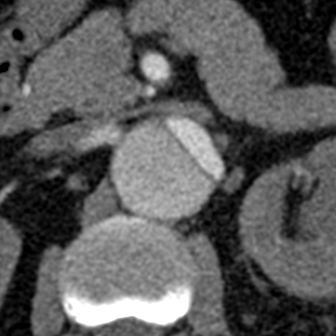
Transverse CT angiography image through the abdomen.
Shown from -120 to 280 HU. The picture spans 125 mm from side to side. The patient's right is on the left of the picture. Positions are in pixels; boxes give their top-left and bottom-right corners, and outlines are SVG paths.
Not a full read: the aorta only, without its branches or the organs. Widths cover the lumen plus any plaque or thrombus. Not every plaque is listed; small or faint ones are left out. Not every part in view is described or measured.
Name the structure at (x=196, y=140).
True lumen of the abdominal aorta.
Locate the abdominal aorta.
x1=112 y1=114 x2=216 y2=219.
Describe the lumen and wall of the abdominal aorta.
True lumen: (x=196, y=140), along the left anterior wall. False lumen: outline M146 122L155 123L156 129L162 127L174 136L185 156L201 169L206 179L212 181L207 198L189 214H181L177 218H138L133 209L123 203L116 189L112 179L116 151L129 132Z, about 120 HU.
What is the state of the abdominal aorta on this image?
Dissection, with two lumens.
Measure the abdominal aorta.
Diameter about 39 mm.